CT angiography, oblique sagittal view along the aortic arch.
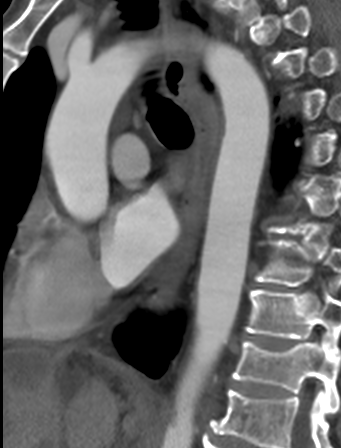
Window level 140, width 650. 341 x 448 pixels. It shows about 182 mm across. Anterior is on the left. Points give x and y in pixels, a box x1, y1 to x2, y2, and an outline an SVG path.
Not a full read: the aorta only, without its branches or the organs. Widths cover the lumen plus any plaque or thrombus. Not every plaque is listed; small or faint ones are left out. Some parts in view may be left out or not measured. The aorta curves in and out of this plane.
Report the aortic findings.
Ascending aorta: outline M117 45H126L131 50H144L135 72L113 107L106 127V201H63L55 182L46 144L54 111L71 77L70 69L72 66L79 64L84 59L96 61L105 52L112 50Z
- finding: no aneurysm, dissection or stenosis
- size: up to about 31 mm wide on this picture
Aorta from the descending thoracic part to the diaphragm: outline M213 46L235 50L254 71L267 102V138L232 321L224 341L194 384L187 407L188 447H163L170 427L177 424L181 392L197 363L201 334L199 282L226 133L223 99L208 63Z
- finding: no aneurysm, dissection or stenosis
- size: up to about 23 mm wide on this picture